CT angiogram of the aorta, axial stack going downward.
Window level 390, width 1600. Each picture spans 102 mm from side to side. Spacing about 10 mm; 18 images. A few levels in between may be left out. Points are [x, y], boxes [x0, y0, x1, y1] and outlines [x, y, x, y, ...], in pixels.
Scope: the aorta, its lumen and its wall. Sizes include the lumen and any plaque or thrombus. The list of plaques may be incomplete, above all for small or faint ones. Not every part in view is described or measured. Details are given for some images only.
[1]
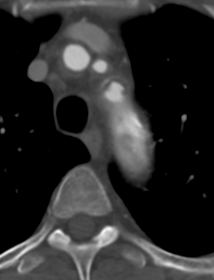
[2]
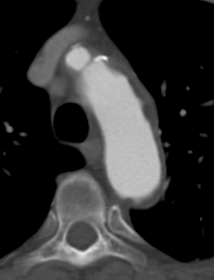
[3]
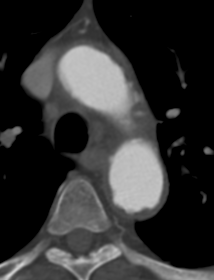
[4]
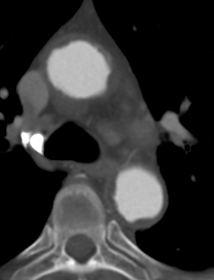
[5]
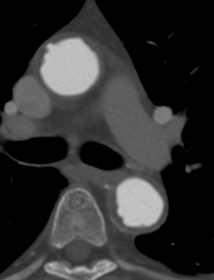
Image 2. Aortic arch outline [74, 45, 85, 48, 93, 55, 106, 55, 123, 61, 135, 73, 151, 99, 161, 137, 164, 187, 158, 198, 147, 206, 132, 207, 125, 204, 115, 194, 108, 180, 100, 125, 93, 111, 80, 101, 80, 94, 76, 89, 76, 76, 65, 64, 65, 54]: no aneurysm, dissection or stenosis, seen along its length, about 28 mm in width. Non-calcified plaque or thrombus: [134, 81]; [146, 201].
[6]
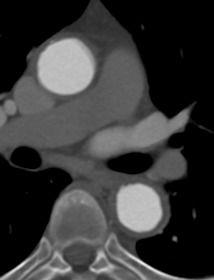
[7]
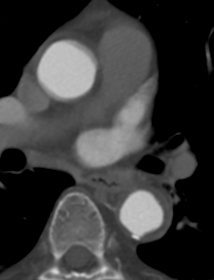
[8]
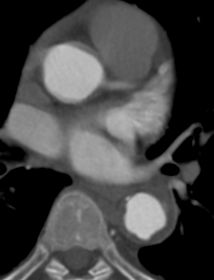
Image 6. Ascending aorta [37, 34, 96, 95]: single lumen, without aneurysm or stenosis, 31 x 28 mm. Descending aorta [111, 179, 168, 234]: not aneurysmal, dissected or narrowed, about 27 mm across. Patent lumen: [138, 207]. Non-calcified plaque or thrombus: [165, 205], on the left side.
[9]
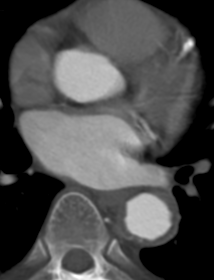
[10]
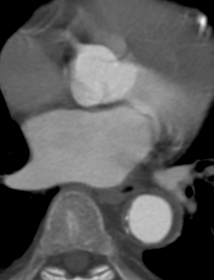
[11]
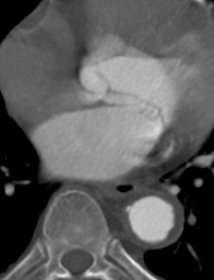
Image 10. Descending aorta [124, 194, 179, 243]: not aneurysmal, dissected or narrowed, about 26 mm across. Non-calcified plaque or thrombus: [176, 220], on the left side.
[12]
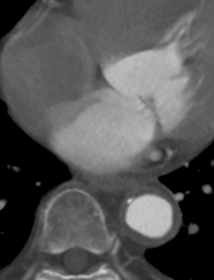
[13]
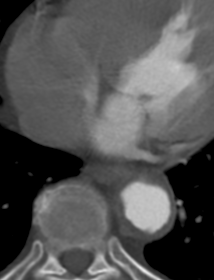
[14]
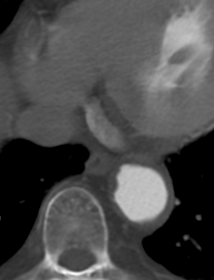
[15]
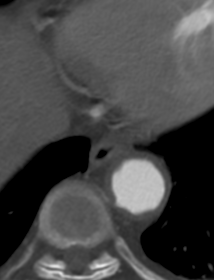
Image 13. Descending aorta [117, 173, 172, 236]: no aneurysm, dissection or stenosis, diameter about 29 mm. Patent lumen: [147, 207]. Non-calcified plaque or thrombus: [132, 229], on the right posterior side; [149, 178], along the anterior wall.
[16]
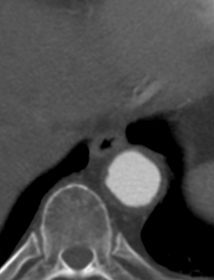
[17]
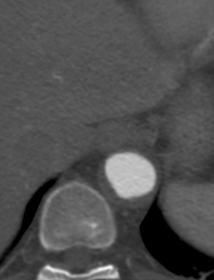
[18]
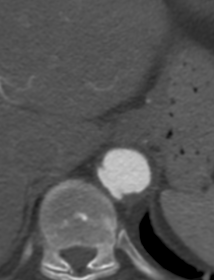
Image 16. Aorta [101, 149, 164, 213]: not aneurysmal, dissected or narrowed, about 30 mm across. Patent lumen: [133, 179]. Non-calcified plaque or thrombus: [117, 204], on the right posterior side.
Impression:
Mild dilatation of the descending aorta, seen from images 14 to 15. Borderline calibre of the ascending aorta, seen on image 4. No dissection or stenosis on these images. Non-calcified plaque or thrombus.